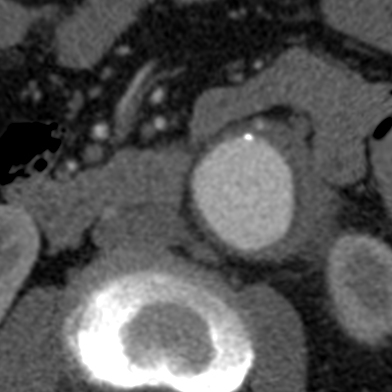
Axial CT angiography image of the abdomen.
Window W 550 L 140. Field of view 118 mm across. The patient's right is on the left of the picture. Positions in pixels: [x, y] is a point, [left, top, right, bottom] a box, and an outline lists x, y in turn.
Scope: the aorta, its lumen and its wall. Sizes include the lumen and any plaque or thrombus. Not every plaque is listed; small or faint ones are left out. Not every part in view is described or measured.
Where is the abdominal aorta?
[186, 123, 323, 258].
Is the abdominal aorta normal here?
Aneurysmal.
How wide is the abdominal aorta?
Diameter about 42 mm.
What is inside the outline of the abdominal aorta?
Patent lumen: outline [237, 138, 248, 145, 262, 139, 274, 148, 287, 166, 292, 184, 292, 212, 287, 228, 280, 238, 257, 249, 243, 249, 227, 242, 197, 206, 193, 186, 195, 171, 202, 161, 220, 143], about 210 HU. Non-calcified wall material: [307, 191], around most of the circumference, about 50 HU. Wall calcification: [248, 137], along the anterior wall.